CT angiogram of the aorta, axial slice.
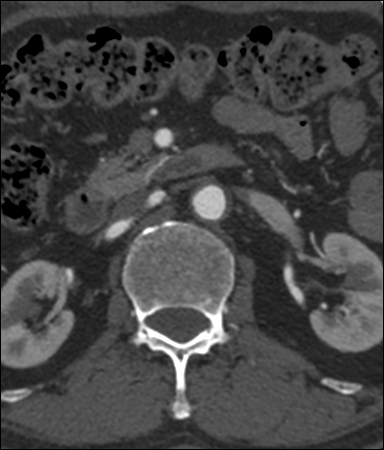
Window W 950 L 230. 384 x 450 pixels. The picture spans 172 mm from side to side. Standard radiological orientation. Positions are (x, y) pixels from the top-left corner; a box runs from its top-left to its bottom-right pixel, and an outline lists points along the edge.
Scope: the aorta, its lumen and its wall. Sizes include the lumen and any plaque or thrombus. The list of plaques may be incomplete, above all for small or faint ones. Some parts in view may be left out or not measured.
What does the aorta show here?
Aorta (194, 186)-(224, 218): no aneurysm, dissection or stenosis, diameter about 15 mm. Lumen: about 460 HU.